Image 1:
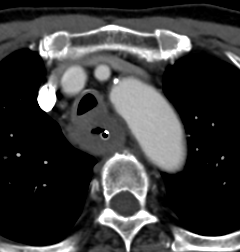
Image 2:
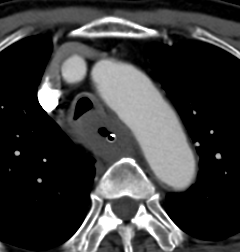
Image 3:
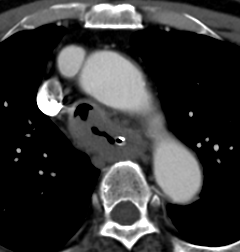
Consecutive axial CT angiogram images running from head to feet.
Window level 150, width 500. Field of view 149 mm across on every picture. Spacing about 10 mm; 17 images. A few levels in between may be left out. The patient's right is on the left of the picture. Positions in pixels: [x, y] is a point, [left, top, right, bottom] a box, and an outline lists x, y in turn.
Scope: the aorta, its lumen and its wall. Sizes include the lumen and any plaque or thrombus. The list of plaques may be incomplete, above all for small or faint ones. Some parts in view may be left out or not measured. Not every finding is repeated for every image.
Image 2. Aortic arch outline [112, 63, 130, 65, 143, 74, 173, 112, 184, 134, 185, 142, 190, 149, 193, 159, 193, 173, 186, 186, 174, 187, 156, 174, 133, 131, 101, 96, 96, 86, 96, 81]: not aneurysmal, dissected or narrowed, cut lengthwise, about 28 mm wide.
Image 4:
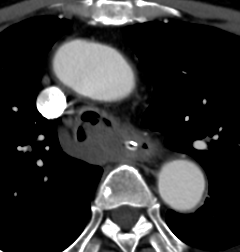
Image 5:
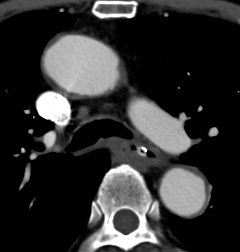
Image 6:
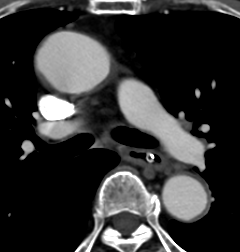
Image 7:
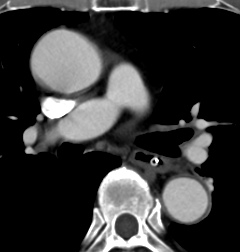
Image 5. Ascending aorta [45, 35, 117, 95]: borderline calibre; not dissected or narrowed, short axis about 37 mm (oblique cut). Descending aorta [161, 166, 208, 214]: mild dilatation, diameter about 31 mm. Non-calcified wall material: [194, 171], on the left anterior side.
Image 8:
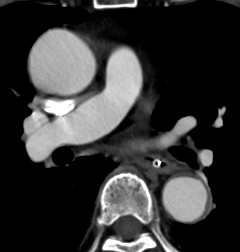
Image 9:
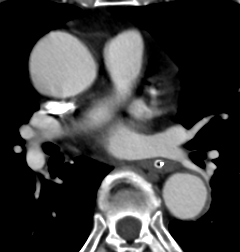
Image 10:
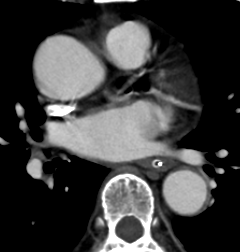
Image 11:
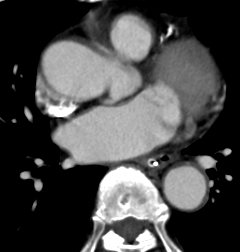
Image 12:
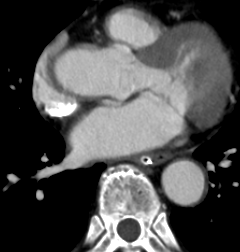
Image 10. Proximal ascending aorta [35, 36, 104, 105]: wider than usual, 43 x 39 mm. Descending aorta [162, 170, 209, 217]: no aneurysm, dissection or stenosis, about 30 mm across. Patent lumen: [180, 195]. Non-calcified wall material: [177, 214], on the posterior side.
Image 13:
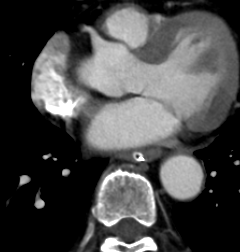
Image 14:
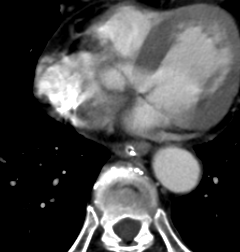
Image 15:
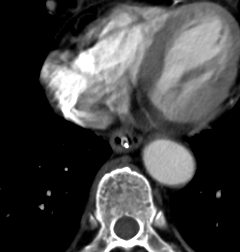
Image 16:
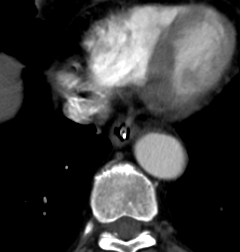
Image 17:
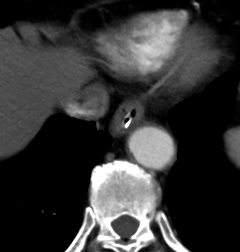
Image 14. Descending aorta [153, 148, 198, 190]: no aneurysm, dissection or stenosis, measuring 30 by 25 mm.
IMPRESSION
Mild dilatation of the ascending aorta and descending aorta, seen from images 4 to 10. No dissection or stenosis on these images. Atherosclerosis, with non-calcified plaque or thrombus.